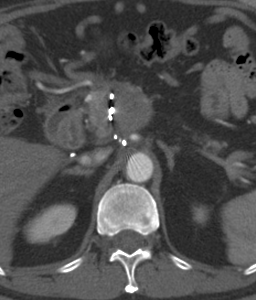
Transverse CT angiography image through the aorta.
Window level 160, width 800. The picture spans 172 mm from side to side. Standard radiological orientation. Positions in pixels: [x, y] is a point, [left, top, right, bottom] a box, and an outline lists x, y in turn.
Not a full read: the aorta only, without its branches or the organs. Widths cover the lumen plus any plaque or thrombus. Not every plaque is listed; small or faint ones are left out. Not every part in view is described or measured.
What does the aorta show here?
Aorta: outline [137, 153, 144, 154, 152, 164, 150, 175, 141, 181, 133, 180, 127, 173, 128, 160, 133, 154]
- finding: normal
- size: about 18 mm across